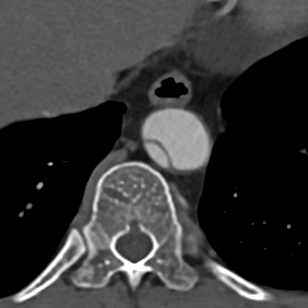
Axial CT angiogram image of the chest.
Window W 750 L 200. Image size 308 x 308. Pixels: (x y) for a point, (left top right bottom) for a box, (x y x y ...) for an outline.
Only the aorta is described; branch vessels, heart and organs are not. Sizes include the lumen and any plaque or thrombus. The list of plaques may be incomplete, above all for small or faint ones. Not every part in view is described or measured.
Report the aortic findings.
Descending thoracic aorta outline (168 107 191 112 206 129 211 148 204 165 196 169 162 167 149 156 141 134 143 122 151 112): dissection. True lumen: outline (145 137 161 145 167 167 162 167 149 156 143 144), on the right posterior side, near 320 HU. False lumen: (184 139), about 310 HU.